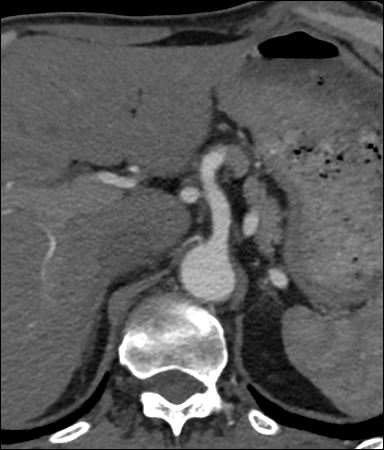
Transverse CT angiography image through the aorta.
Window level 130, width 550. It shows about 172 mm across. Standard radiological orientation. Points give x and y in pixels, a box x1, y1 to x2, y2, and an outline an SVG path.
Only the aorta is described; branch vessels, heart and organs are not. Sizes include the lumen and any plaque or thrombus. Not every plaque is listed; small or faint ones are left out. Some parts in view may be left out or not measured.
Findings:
Aorta x1=183 y1=246 x2=233 y2=299: not aneurysmal, dissected or narrowed, about 22 mm wide, cut at a slant.
Summary:
No aneurysm, dissection or stenosis here.